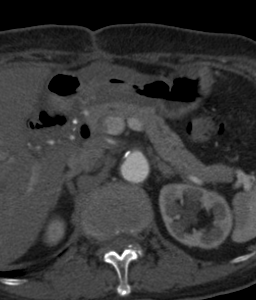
Axial CT angiogram image of the aorta.
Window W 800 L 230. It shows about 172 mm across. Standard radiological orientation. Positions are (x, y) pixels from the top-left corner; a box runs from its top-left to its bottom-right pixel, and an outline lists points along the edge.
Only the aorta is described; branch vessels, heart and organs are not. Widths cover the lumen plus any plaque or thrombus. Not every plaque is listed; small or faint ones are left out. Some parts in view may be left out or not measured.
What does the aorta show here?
Aorta (120, 152)-(148, 182): single lumen, without aneurysm or stenosis, 21 x 19 mm. Contrast-filled lumen: about 320 HU. Calcified plaque: (127, 153), on the right anterior side.